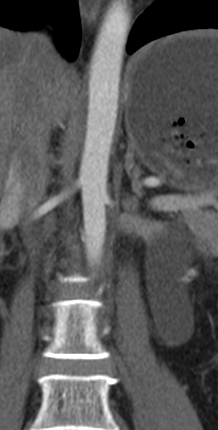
CT angiogram of the abdomen, coronal view.
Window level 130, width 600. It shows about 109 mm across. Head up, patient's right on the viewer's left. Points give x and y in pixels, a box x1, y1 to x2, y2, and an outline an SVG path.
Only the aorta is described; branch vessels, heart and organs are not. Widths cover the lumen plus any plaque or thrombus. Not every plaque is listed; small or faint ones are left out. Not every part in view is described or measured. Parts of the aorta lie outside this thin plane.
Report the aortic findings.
Aorta from the descending thoracic part to the abdominal part: outline M114 0H125V9L129 10L128 25L106 173L109 199L105 205L104 241L99 262L89 265L83 241L85 227L82 191L78 185L79 167L86 137L90 64L99 31Z
- finding: not aneurysmal, dissected or narrowed
- size: greatest width here about 15 mm